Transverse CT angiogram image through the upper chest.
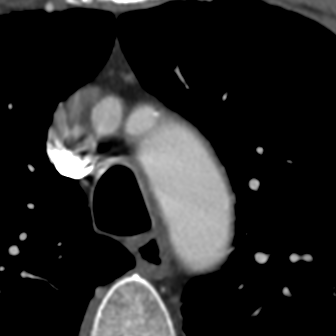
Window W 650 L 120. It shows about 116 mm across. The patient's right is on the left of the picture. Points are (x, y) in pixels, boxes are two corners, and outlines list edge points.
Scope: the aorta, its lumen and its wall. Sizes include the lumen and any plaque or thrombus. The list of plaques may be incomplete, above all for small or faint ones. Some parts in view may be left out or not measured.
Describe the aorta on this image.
[{"segment": "aortic arch", "location": "(139, 124)-(227, 266)", "finding": "not aneurysmal, dissected or narrowed", "size": "seen along its length, about 23 mm in width"}]